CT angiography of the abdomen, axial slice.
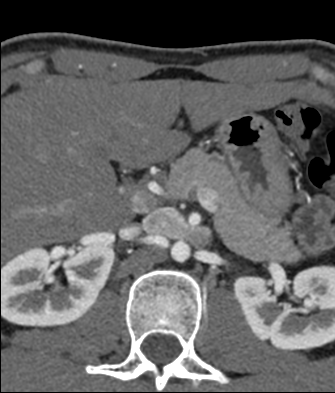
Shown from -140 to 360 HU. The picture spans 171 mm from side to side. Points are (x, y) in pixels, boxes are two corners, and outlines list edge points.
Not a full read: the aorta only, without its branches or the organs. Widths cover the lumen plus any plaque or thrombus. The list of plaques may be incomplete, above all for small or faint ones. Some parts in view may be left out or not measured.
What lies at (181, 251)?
Contrast-filled lumen of the abdominal aorta.
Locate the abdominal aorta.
Outline (177, 242) (182, 242) (188, 247) (188, 254) (183, 260) (179, 260) (173, 254) (174, 245).
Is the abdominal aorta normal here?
Not aneurysmal, dissected or narrowed.
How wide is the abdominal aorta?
Measuring 10 by 8 mm.
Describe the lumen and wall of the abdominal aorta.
Contrast-filled lumen: near 270 HU.